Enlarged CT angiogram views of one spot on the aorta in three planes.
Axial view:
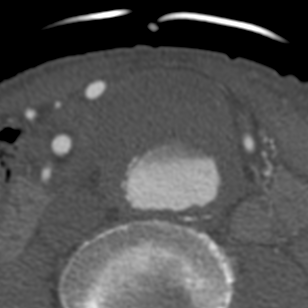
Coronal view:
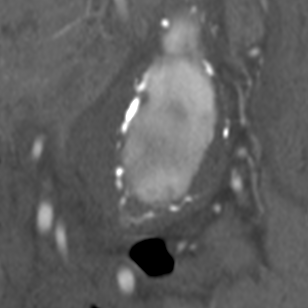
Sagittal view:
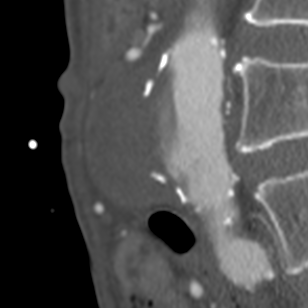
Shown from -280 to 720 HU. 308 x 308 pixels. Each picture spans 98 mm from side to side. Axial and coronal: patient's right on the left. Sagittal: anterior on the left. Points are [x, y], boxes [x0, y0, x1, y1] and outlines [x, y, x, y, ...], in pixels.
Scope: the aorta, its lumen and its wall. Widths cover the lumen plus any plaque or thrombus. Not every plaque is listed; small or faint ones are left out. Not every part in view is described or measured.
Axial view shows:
Abdominal aorta [95, 70, 231, 222]: aneurysm, 50 x 44 mm. Lumen: outline [146, 156, 157, 160, 173, 156, 210, 158, 219, 176, 214, 197, 204, 205, 193, 203, 183, 209, 142, 209, 132, 205, 125, 181, 133, 165], on the posterior side. Non-calcified wall material: [169, 114], nearly circumferential.
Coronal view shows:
Abdominal aorta [157, 17, 213, 62]: not aneurysmal, dissected or narrowed, only partly in this plane. Lumen: [181, 42]. Non-calcified wall material: [204, 45]. Calcified plaque: [165, 23].
Abdominal aorta [79, 60, 233, 222]: aneurysmal, greatest width here about 41 mm. Lumen: [180, 110]. Non-calcified wall material: [101, 150]; [204, 179]. Calcified plaque: [119, 171]; [130, 113]; [225, 132].
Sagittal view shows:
Abdominal aorta [85, 38, 241, 226]: aneurysmal, up to about 42 mm wide on this picture. Lumen: [198, 109]. Non-calcified wall material: [130, 137]; [229, 141]. Calcified plaque: [148, 87]; [163, 62]; [179, 191].
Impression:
Aneurysm of the abdominal aorta. Calcified plaque and non-calcified plaque or thrombus.